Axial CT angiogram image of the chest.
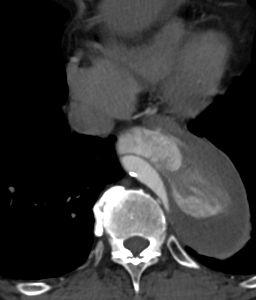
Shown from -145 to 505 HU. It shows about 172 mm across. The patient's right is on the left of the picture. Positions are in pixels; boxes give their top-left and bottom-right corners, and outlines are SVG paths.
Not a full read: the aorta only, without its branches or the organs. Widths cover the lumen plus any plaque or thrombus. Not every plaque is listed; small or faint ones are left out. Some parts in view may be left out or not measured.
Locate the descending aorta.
x1=118 y1=128 x2=245 y2=255.
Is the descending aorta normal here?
Dissected and aneurysmal.
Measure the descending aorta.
Cut lengthwise, about 54 mm wide.
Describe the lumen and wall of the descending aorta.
True lumen: outline M130 154L142 158L149 163L160 177L167 197V210L156 193L139 180L140 175L135 170L124 167L121 158L124 155Z, near 310 HU. False lumen: outline M133 128H144L148 130L147 158L140 155L137 156L133 152L119 153L118 151L119 138L127 133L132 135L133 132L131 130Z; outline M155 130H159V132L165 136L177 139L176 145L181 154V164L178 169L172 171L164 167L158 169L150 161V131Z; outline M172 184H174L176 191L184 199L187 196H196L199 198L200 197L190 188H196L204 194L199 196L203 200L206 198L212 206H215L217 202L221 210L214 214L198 217L187 213L175 200Z. Non-calcified plaque or thrombus: outline M187 135L205 138L217 146L231 160L243 183L244 226L239 237L226 253L208 255L192 246L178 234L168 211L167 193L157 170L164 173L165 170L172 172L179 169L182 164V154L178 145L182 142L178 138Z. Calcified plaque: (x=132, y=174).